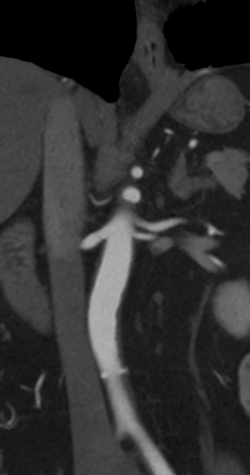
CT angiography of the abdomen, coronal view.
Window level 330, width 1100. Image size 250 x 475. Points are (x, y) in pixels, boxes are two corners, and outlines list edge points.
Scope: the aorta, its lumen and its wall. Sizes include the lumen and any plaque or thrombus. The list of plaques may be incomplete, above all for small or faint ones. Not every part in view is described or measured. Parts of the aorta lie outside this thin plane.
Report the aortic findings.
Abdominal aorta outline (116, 220) (124, 221) (129, 229) (129, 262) (114, 309) (112, 338) (119, 368) (115, 382) (125, 398) (130, 418) (138, 426) (138, 435) (122, 426) (110, 379) (104, 375) (90, 330) (92, 294) (109, 245) (109, 240) (100, 231): single lumen, without aneurysm or stenosis.